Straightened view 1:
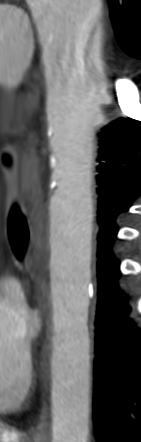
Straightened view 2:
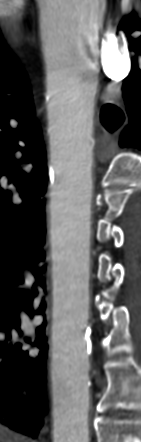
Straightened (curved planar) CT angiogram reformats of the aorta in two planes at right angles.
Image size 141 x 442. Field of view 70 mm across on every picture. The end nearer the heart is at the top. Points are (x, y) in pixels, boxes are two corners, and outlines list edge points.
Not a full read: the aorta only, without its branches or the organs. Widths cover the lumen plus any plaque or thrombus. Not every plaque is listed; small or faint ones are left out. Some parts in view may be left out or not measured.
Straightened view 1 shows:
Aorta from the ascending part to the descending thoracic part outline (26, 0) (100, 0) (100, 61) (108, 85) (105, 98) (98, 107) (101, 112) (97, 124) (91, 132) (89, 272) (92, 295) (88, 299) (86, 441) (53, 440) (55, 334) (51, 291) (53, 167) (47, 119) (49, 94) (44, 47): no aneurysm, dissection or stenosis, greatest width here about 30 mm. Calcified plaque: (50, 132); (53, 184); (90, 290).
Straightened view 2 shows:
Aorta from the ascending part to the descending thoracic part outline (39, 0) (104, 0) (91, 127) (88, 441) (54, 441) (53, 434) (51, 146) (47, 102) (42, 96) (47, 64): no aneurysm, dissection or stenosis, up to about 28 mm wide on this picture. Calcified plaque: (51, 174); (88, 383); (89, 345).
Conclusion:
No aneurysm, dissection or stenosis here. Atherosclerosis, with aortic wall calcification.